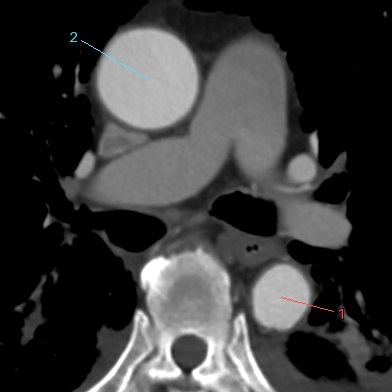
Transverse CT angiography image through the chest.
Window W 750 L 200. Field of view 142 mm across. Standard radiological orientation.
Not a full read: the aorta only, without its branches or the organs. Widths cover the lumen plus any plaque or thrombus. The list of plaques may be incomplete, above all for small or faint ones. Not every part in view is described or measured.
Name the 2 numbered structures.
1. Contrast-filled lumen of the descending thoracic aorta.
2. Contrast-filled lumen of the ascending aorta.
Borderline calibre of the ascending aorta.